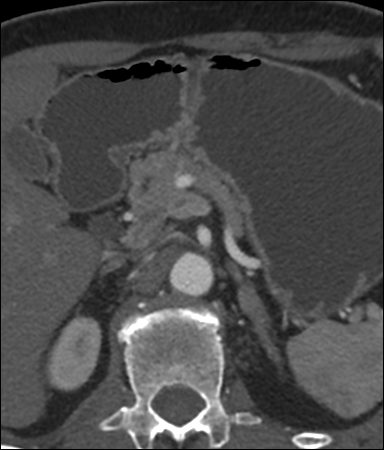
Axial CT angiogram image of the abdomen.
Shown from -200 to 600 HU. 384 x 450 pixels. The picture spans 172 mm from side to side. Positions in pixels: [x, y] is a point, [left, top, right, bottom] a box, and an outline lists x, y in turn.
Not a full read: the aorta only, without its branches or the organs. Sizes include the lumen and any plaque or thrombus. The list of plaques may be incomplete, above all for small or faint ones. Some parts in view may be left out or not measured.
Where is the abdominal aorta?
[171, 255, 210, 293].
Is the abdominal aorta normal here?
Normal.
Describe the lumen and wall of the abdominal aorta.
Patent lumen: near 330 HU.
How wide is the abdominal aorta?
About 18 mm across.